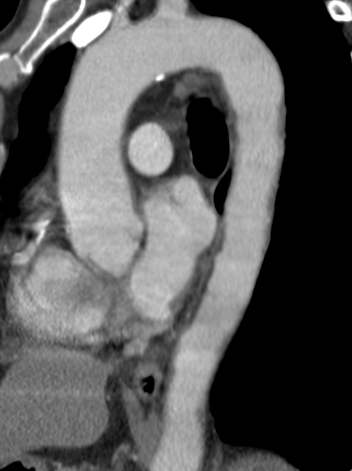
CT angiogram, oblique sagittal view along the aortic arch.
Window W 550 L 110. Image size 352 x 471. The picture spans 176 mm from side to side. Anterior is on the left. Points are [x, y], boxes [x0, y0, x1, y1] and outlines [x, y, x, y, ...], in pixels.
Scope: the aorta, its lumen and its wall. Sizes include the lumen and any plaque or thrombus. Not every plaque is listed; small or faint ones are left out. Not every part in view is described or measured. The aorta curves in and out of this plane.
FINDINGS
Aorta from the ascending part to the descending thoracic part [59, 8, 286, 470]: mild dilatation in the descending part, up to about 34 mm wide on this picture. Non-calcified plaque or thrombus: outline [219, 214, 222, 214, 226, 223, 225, 240, 221, 252, 216, 256, 214, 272, 208, 283, 209, 294, 204, 297, 198, 319, 179, 337, 178, 333, 185, 319, 191, 314, 190, 301, 199, 294, 203, 274, 211, 261, 214, 241, 218, 239]; outline [205, 388, 208, 389, 208, 401, 202, 403, 202, 411, 207, 423, 207, 433, 202, 441, 205, 445, 201, 447, 197, 442, 199, 425, 196, 423, 195, 411]; outline [235, 114, 238, 116, 236, 128, 239, 135, 239, 146, 236, 151, 236, 168, 231, 169, 231, 119]. Wall calcification: [159, 78].
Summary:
Mild dilatation of the descending thoracic aorta. Atherosclerosis, with calcified and non-calcified wall material.